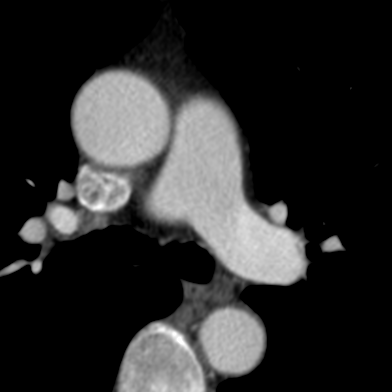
CT angiogram of the chest, axial slice.
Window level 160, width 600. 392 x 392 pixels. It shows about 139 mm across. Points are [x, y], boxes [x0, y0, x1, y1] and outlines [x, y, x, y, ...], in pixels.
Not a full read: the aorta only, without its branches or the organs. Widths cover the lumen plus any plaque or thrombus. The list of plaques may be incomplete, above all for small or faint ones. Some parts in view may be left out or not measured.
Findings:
Ascending aorta [74, 72, 170, 166]: no aneurysm, dissection or stenosis, diameter about 34 mm. Contrast-filled lumen: near 280 HU.
Descending thoracic aorta [199, 308, 262, 373]: no aneurysm, dissection or stenosis, diameter about 23 mm.
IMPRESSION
No aneurysm, dissection or stenosis here.